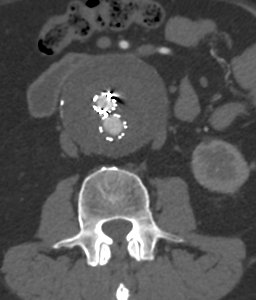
Axial CT angiogram image of the abdomen.
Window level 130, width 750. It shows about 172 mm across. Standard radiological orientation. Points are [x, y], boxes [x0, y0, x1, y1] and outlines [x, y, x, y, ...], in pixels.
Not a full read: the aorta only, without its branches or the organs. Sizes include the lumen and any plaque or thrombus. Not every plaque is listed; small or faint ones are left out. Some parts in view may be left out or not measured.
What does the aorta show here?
Abdominal aorta: [60, 57, 164, 156]
- finding: aneurysm
- size: measuring 70 by 67 mm
- contrast-filled lumen: [105, 102]; [114, 125], on the posterior side
- non-calcified plaque or thrombus: [138, 93], around most of the circumference, near 20 HU
- calcified plaque: [62, 102], along the right wall
A stent is in place; its struts show as bright spots around the lumen.